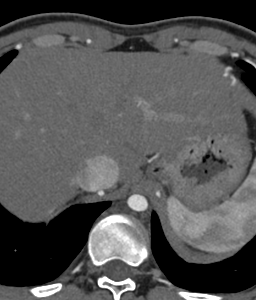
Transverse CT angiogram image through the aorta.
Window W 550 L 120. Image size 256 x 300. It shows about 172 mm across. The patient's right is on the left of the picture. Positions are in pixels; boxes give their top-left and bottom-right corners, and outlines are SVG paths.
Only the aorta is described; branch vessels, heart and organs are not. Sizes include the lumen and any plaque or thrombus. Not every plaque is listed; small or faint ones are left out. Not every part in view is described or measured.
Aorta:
Aorta outline M133 195H139L145 200L146 206L143 209H137L129 203V198Z: no aneurysm, dissection or stenosis, about 9 mm wide, cut at a slant. Patent lumen: near 280 HU.
Summary:
No aneurysm, dissection or stenosis here.